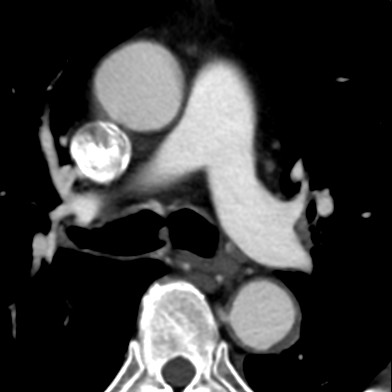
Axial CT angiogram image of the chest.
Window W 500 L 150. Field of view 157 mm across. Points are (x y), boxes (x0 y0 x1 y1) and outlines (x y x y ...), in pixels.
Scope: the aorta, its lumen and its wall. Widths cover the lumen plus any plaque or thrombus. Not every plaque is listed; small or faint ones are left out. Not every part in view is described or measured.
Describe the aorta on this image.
Ascending aorta (97 43 180 129): no aneurysm, dissection or stenosis, diameter about 34 mm. Lumen: near 260 HU.
Descending aorta (224 281 302 354): not aneurysmal, dissected or narrowed, diameter about 30 mm. Lumen: outline (255 281 266 281 282 290 294 312 290 327 282 337 260 349 246 344 227 319 238 295). Non-calcified plaque or thrombus: outline (228 322 243 342 241 345 226 334), on the right posterior side; outline (286 287 294 294 300 308 302 336 299 342 287 351 275 354 248 351 243 347 245 344 265 350 282 338 291 327 295 312 286 295), along the left posterior wall.